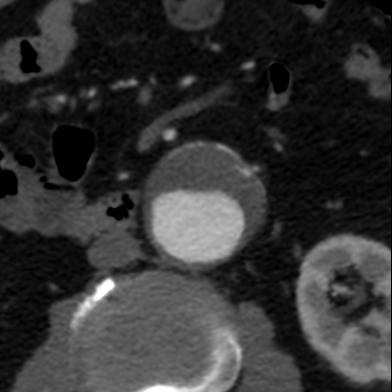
Transverse CT angiogram image through the abdomen.
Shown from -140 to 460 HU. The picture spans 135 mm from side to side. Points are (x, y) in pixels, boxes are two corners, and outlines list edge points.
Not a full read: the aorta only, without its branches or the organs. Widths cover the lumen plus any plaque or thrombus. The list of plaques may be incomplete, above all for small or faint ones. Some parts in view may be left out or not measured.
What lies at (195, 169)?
Non-calcified plaque or thrombus in the abdominal aorta.
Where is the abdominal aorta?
Outline (203, 144) (221, 146) (245, 162) (258, 187) (260, 211) (252, 233) (239, 250) (217, 262) (193, 264) (172, 256) (154, 238) (144, 209) (144, 193) (152, 172) (162, 160) (187, 146).
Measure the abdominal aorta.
Measuring 41 by 40 mm.
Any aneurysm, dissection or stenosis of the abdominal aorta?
Aneurysmal dilatation.
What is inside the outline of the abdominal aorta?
Lumen: outline (176, 191) (219, 193) (237, 205) (243, 215) (243, 228) (227, 254) (211, 260) (183, 260) (156, 240) (154, 203) (162, 195), on the posterior side. Non-calcified plaque or thrombus: outline (203, 144) (211, 144) (232, 156) (236, 160) (233, 168) (240, 175) (256, 181) (260, 211) (252, 233) (239, 250) (234, 246) (244, 228) (244, 215) (233, 200) (219, 192) (176, 190) (162, 194) (153, 203) (153, 218) (146, 217) (144, 193) (158, 164) (182, 148), on the anterior side.